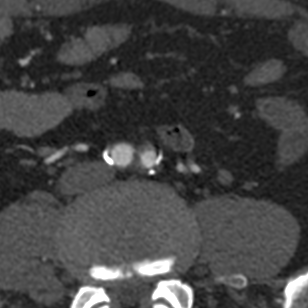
CT angiogram of the lower abdomen, axial slice.
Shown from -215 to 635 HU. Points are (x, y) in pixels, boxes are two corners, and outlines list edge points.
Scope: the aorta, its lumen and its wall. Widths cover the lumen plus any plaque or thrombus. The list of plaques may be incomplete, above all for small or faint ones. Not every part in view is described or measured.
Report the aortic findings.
Right iliac artery outline (117, 145) (130, 147) (132, 155) (127, 164) (110, 166) (103, 159) (103, 151) (107, 147): single lumen, without aneurysm or stenosis. Patent lumen: outline (117, 145) (126, 145) (132, 149) (127, 164) (115, 164) (115, 159) (109, 153). Wall calcification: (108, 160), along the right wall.
Left iliac artery outline (147, 151) (160, 156) (160, 163) (153, 168) (147, 168) (143, 164) (143, 155): single lumen, without aneurysm or stenosis. Wall calcification: (157, 161), on the left side.